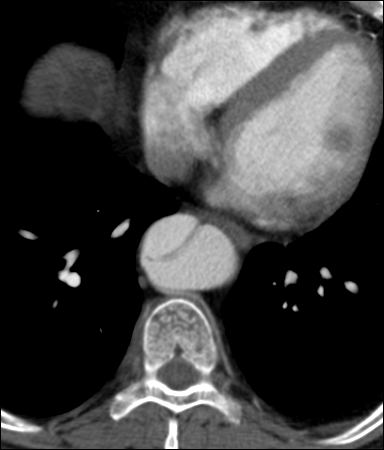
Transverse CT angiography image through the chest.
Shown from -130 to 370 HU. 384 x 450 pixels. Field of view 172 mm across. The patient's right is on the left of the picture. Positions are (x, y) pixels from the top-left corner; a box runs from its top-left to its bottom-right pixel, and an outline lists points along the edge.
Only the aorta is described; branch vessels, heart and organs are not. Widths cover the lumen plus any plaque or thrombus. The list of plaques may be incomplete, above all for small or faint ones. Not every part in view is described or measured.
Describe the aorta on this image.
Descending thoracic aorta outline (175, 215) (191, 216) (201, 225) (216, 228) (230, 243) (233, 251) (233, 270) (218, 284) (166, 291) (149, 277) (143, 265) (143, 249) (147, 234) (162, 219): dissection, with two lumens, about 34 mm wide, cut at a slant. True lumen: outline (175, 215) (187, 215) (195, 220) (186, 238) (175, 249) (158, 255) (157, 260) (143, 255) (144, 242) (149, 231) (162, 219), on the right anterior side, near 240 HU. False lumen: (208, 260), along the left posterior wall, about 230 HU.